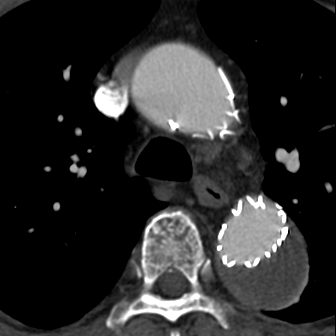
Transverse CT angiogram image through the chest.
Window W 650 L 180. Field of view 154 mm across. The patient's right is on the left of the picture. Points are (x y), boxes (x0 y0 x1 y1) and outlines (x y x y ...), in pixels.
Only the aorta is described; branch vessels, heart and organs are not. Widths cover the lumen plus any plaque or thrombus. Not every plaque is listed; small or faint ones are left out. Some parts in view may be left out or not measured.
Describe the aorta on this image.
Ascending aorta outline (165 43 187 44 208 56 218 69 228 102 236 109 236 117 225 134 168 130 147 118 127 96 127 81 140 59 149 50): slightly wide (borderline), with no dissection or stenosis, short axis about 38 mm (oblique cut).
Descending aorta outline (247 198 257 198 276 205 284 216 296 222 306 239 310 259 306 286 297 299 282 307 260 308 244 304 225 288 216 271 219 238 235 207): dissection, measuring 51 by 42 mm. True lumen: outline (243 199 261 208 276 205 283 225 271 251 265 251 261 259 255 256 237 264 227 254 219 256 223 248 220 239 226 222 230 218 234 220 244 208), on the right anterior side. Non-calcified wall material: (277 281), on the left posterior side, near 20 HU. A stent is in place; its struts show as bright spots around the lumen.